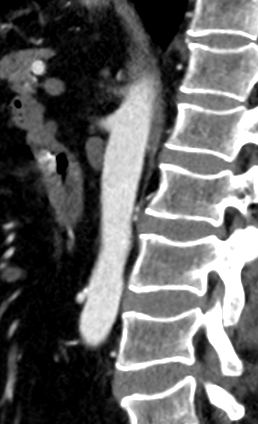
CT angiogram of the abdomen, sagittal view.
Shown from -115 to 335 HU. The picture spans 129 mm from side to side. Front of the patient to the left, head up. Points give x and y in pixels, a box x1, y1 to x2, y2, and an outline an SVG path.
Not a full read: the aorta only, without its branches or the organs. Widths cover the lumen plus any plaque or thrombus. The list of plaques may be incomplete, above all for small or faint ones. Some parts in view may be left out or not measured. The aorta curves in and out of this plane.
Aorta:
Abdominal aorta outline M139 83H146L153 96L129 217L122 289L106 334L99 342H87L80 325L89 277L103 248L101 198L112 133L106 121L125 102L129 89Z: single lumen, without aneurysm or stenosis, cut off-center by this plane.
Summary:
No aneurysm, dissection or stenosis here.